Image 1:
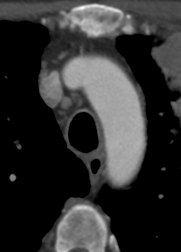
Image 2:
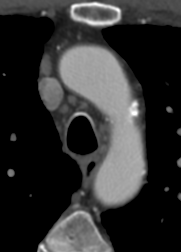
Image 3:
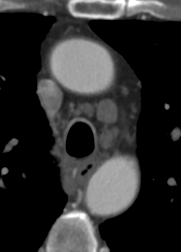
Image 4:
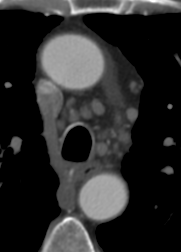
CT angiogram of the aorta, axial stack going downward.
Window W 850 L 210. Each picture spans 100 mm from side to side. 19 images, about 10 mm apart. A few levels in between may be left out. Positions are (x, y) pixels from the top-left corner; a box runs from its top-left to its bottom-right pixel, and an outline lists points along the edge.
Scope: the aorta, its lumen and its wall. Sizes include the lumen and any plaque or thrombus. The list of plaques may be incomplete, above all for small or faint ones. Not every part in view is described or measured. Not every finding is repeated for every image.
Image 3. Ascending aorta (51, 40)-(111, 91): not aneurysmal, dissected or narrowed, short axis about 28 mm (oblique cut). Descending thoracic aorta (88, 158)-(135, 214): not aneurysmal, dissected or narrowed, about 24 mm wide, cut at a slant.
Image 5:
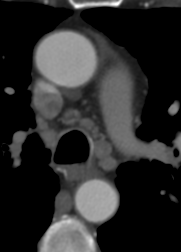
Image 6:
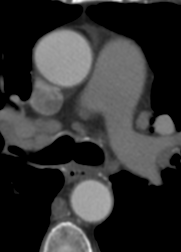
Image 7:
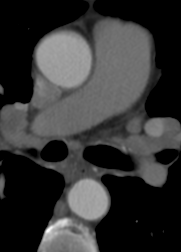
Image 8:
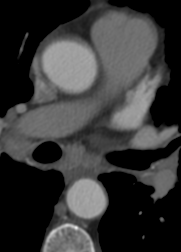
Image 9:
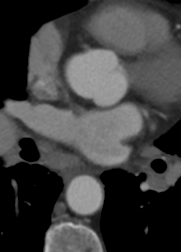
Image 5. Ascending aorta (38, 32)-(94, 85): not aneurysmal, dissected or narrowed, about 31 mm across. Descending thoracic aorta (77, 181)-(116, 220): not aneurysmal, dissected or narrowed, 22 x 22 mm.
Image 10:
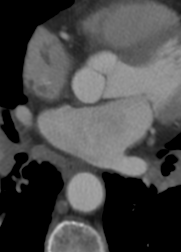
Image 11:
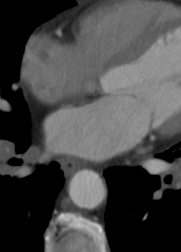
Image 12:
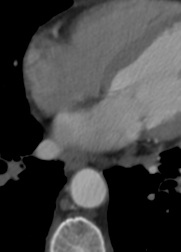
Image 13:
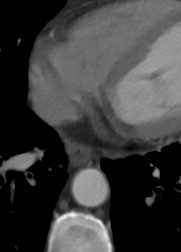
Image 10. Descending thoracic aorta (68, 173)-(101, 209): no aneurysm, dissection or stenosis, diameter about 19 mm.
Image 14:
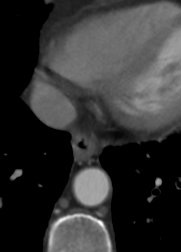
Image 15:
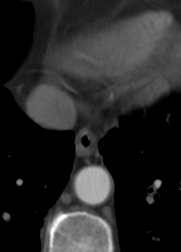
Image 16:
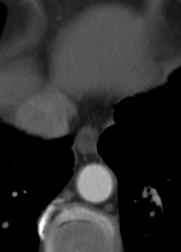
Image 16. Descending thoracic aorta (79, 166)-(111, 200): single lumen, without aneurysm or stenosis, 20 x 18 mm.
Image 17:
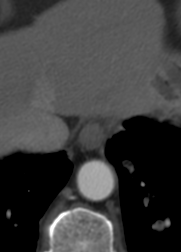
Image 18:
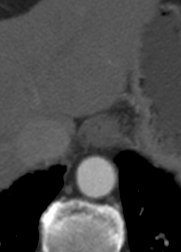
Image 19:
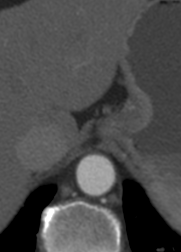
Image 19. Aorta (78, 156)-(112, 193): no aneurysm, dissection or stenosis, about 20 mm across.
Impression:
No aneurysm, dissection or stenosis on these images. Atherosclerosis, with aortic wall calcification.